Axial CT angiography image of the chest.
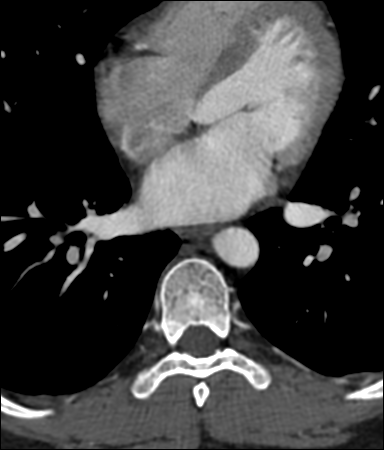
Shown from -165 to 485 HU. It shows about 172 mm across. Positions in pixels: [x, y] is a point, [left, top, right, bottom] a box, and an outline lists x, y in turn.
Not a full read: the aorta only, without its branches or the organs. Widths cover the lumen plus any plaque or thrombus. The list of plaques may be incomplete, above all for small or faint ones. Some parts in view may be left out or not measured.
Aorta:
Proximal ascending aorta [200, 117]: no dissection or stenosis seen.
Descending aorta outline [228, 230, 244, 230, 254, 239, 257, 255, 253, 261, 248, 264, 234, 264, 219, 252, 216, 240]: normal, short axis about 15 mm (oblique cut). Contrast-filled lumen: near 300 HU.
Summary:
Normal aorta here.